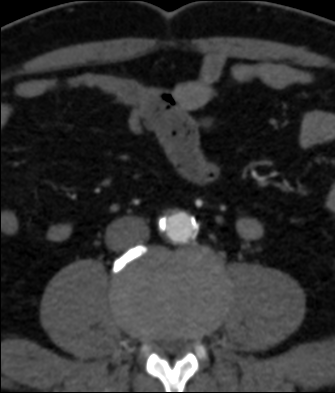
Axial CT angiogram image of the abdomen.
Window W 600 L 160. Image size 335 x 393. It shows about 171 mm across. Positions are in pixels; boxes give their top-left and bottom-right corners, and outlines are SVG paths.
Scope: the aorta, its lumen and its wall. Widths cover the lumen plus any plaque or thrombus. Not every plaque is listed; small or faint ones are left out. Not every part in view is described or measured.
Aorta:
Abdominal aorta outline M171 208L185 212L198 223V230L192 240L175 243L160 234L157 227L159 217L164 211Z: not aneurysmal, dissected or narrowed, about 17 mm wide, cut at a slant. Lumen: outline M174 212H185L189 216V235H185L180 243L177 241L175 243L166 234L170 224L168 217Z. Non-calcified wall material: (x=169, y=212), on the right anterior side. Wall calcification: (x=162, y=224), on the right side; (x=193, y=221), along the left wall.
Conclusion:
No aneurysm, dissection or stenosis here. Atherosclerosis, with calcified and non-calcified wall material.